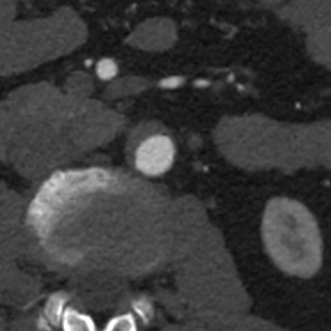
Transverse CT angiography image through the abdomen.
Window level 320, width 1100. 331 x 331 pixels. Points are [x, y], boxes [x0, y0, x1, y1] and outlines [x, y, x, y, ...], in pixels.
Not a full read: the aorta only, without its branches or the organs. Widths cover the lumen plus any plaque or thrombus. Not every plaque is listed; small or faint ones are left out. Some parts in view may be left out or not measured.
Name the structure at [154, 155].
True lumen of the abdominal aorta.
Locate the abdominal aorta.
[127, 126, 176, 174].
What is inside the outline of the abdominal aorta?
True lumen: outline [152, 136, 167, 136, 172, 144, 172, 161, 159, 174, 146, 174, 136, 166, 136, 150, 141, 142], near 520 HU. False lumen: [140, 136], on the right anterior side, near 80 HU.
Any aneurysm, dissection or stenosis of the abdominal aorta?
Dissected, with a true and a false lumen.